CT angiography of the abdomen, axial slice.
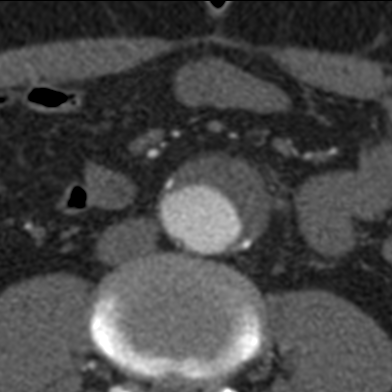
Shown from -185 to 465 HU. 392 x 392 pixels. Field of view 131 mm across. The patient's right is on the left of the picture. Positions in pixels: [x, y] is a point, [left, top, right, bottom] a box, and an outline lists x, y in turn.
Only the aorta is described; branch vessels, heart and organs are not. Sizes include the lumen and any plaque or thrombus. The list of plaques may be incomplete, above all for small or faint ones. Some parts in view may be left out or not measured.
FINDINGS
Abdominal aorta [156, 155, 266, 254]: aneurysm, diameter about 35 mm. Lumen: [203, 220], on the right posterior side, near 260 HU. Non-calcified plaque or thrombus: outline [201, 155, 225, 155, 239, 161, 264, 187, 266, 217, 260, 231, 229, 252, 224, 248, 241, 226, 235, 210, 225, 198, 203, 186, 164, 195, 164, 187, 174, 171], on the left anterior side, about 30 HU.
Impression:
Aneurysm of the abdominal aorta. Non-calcified plaque or thrombus.